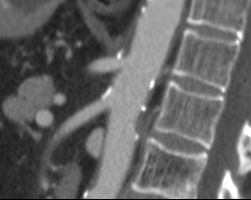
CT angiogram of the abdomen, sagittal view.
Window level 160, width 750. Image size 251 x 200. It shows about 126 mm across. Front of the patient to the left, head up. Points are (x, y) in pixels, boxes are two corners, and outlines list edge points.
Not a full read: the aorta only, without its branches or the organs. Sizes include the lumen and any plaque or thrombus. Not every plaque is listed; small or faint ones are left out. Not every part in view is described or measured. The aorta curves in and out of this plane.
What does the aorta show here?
Aorta from the descending thoracic part to the abdominal part: outline (146, 0) (182, 0) (179, 19) (156, 81) (145, 96) (145, 106) (134, 121) (138, 137) (114, 197) (83, 198) (96, 186) (105, 154) (111, 109) (101, 96) (121, 71) (119, 66) (123, 58) (117, 57) (116, 52) (131, 49) (140, 21) (138, 16)
- finding: single lumen, without aneurysm or stenosis
- size: up to about 19 mm wide on this picture
- wall calcification: (108, 92); (119, 55); (136, 136); (143, 9); (143, 108); (151, 84)